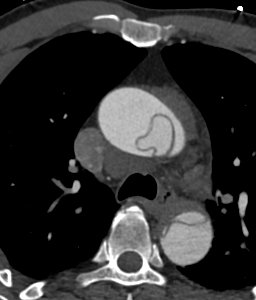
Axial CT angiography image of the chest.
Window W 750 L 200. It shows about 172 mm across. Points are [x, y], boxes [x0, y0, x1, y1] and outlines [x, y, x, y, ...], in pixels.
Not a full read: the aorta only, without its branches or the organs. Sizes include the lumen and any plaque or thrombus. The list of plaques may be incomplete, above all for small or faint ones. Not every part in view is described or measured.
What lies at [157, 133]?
True lumen of the ascending aorta.
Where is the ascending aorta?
[98, 87, 184, 156].
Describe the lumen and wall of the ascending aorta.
True lumen: outline [154, 111, 164, 111, 170, 114, 173, 119, 170, 147, 166, 153, 162, 155, 154, 154, 151, 150, 142, 147, 139, 142, 139, 138, 145, 126, 148, 124, 147, 118, 149, 114], on the left posterior side, near 340 HU. False lumen: [123, 115], on the right anterior side, about 370 HU.
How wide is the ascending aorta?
About 42 mm wide, cut at a slant.
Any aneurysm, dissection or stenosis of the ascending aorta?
Dissection, with two lumens.
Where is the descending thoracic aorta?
[161, 211, 211, 264].
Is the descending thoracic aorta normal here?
Dissection, with two lumens.
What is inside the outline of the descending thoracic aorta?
True lumen: outline [191, 211, 203, 215, 205, 217, 204, 220, 199, 223, 186, 223, 174, 219, 183, 212], along the anterior wall. False lumen: [185, 244], about 300 HU.
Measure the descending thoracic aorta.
Measuring 38 by 32 mm.
The ascending aorta is involved: Stanford type A.